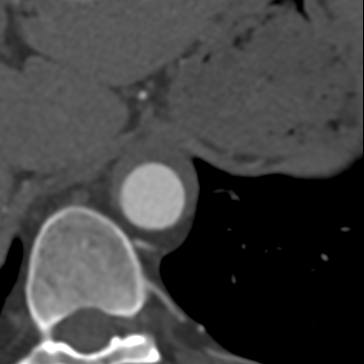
CT angiography of the aorta, axial slice.
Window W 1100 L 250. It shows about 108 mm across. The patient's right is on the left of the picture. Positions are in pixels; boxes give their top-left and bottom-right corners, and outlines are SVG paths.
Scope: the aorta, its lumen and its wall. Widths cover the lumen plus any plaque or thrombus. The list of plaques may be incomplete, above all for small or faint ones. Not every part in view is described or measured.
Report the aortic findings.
Aorta x1=110 y1=142 x2=196 y2=229: non-enhancing wall thickening beside the lumen, measuring 26 by 26 mm. Lumen: (x=152, y=196), along the posterior wall, taking 60% of the vessel's area. Wall thickening: (x=155, y=153), along the anterior wall, about 40 HU.